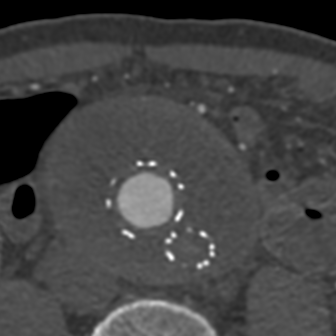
Axial CT angiogram image of the abdomen.
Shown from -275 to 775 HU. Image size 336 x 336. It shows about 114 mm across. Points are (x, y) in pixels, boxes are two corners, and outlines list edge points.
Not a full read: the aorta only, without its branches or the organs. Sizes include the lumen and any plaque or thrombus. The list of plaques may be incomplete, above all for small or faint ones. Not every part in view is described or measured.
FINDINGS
Abdominal aorta (42, 91)-(259, 282): aneurysm, short axis about 61 mm (oblique cut). Patent lumen: outline (143, 172) (164, 178) (172, 190) (172, 212) (167, 220) (152, 226) (135, 226) (117, 206) (121, 186). Non-calcified plaque or thrombus: (200, 158), around most of the circumference. Bright stent struts ring the lumen.
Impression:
Aneurysm of the abdominal aorta. Non-calcified plaque or thrombus.